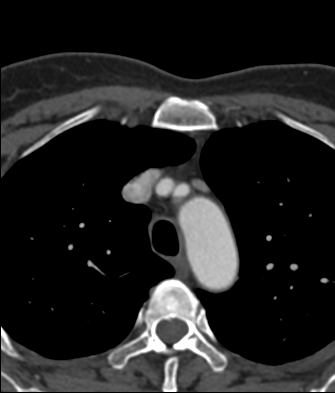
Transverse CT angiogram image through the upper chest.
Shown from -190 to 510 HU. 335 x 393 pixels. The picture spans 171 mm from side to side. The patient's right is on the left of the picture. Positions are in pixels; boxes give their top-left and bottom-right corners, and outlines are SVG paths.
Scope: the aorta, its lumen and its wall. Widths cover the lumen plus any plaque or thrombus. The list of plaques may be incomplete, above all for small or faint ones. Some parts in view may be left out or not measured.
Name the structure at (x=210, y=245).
Patent lumen of the aortic arch.
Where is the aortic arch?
x1=181 y1=199 x2=235 y2=286.
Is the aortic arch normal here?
Normal.
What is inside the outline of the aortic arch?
Patent lumen: about 320 HU.
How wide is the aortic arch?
Seen along its length, about 23 mm in width.